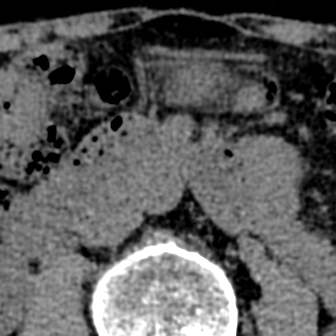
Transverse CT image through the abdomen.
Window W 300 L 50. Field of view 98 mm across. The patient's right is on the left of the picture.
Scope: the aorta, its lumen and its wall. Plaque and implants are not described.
Aortic parts shown: abdominal aorta.
Impression:
No intravenous contrast. No significant aortic disease.